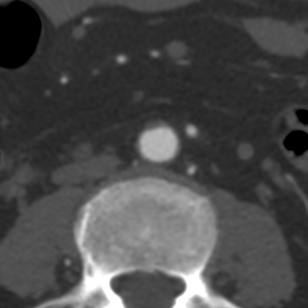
Transverse CT angiogram image through the abdomen.
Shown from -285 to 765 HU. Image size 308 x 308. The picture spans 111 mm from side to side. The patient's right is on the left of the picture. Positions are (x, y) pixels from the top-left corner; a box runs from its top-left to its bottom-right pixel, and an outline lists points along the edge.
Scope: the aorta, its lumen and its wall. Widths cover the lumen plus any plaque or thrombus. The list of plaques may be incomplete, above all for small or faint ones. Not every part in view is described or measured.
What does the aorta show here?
Abdominal aorta (141, 127)-(177, 161): single lumen, without aneurysm or stenosis, 14 x 13 mm. Contrast-filled lumen: about 460 HU.